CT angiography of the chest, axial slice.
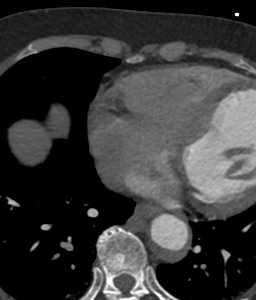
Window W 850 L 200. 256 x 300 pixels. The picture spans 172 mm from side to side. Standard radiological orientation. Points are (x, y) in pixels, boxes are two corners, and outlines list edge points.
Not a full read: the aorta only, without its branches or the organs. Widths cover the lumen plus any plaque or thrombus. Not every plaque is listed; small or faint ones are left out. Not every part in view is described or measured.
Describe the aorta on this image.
Descending thoracic aorta: (151, 213)-(190, 259)
- finding: no aneurysm, dissection or stenosis
- size: diameter about 30 mm
- patent lumen: outline (163, 214) (174, 216) (186, 226) (187, 238) (183, 246) (179, 249) (176, 250) (162, 247) (152, 239) (152, 222)
- non-calcified plaque or thrombus: (168, 254), on the posterior side, about 60 HU